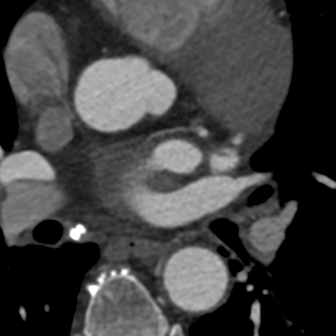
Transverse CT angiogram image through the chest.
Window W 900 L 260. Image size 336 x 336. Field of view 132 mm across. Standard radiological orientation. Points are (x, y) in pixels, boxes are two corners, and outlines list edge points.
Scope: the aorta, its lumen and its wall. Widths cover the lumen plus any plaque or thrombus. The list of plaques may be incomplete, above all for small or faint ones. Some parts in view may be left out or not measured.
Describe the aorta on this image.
[{"segment": "ascending aorta", "location": "outline (117, 57) (142, 57) (153, 69) (172, 81) (175, 97) (161, 114) (146, 112) (127, 128) (100, 131) (81, 119) (74, 105) (74, 90) (88, 66) (100, 59)", "finding": "not aneurysmal, dissected or narrowed", "size": "short axis about 28 mm (oblique cut)", "contrast-filled lumen": "about 410 HU"},
{"segment": "descending thoracic aorta", "location": "outline (185, 248) (209, 249) (226, 268) (223, 295) (208, 309) (183, 309) (171, 301) (164, 287) (166, 261)", "finding": "single lumen, without aneurysm or stenosis", "size": "26 x 25 mm", "contrast-filled lumen": "about 390 HU"}]